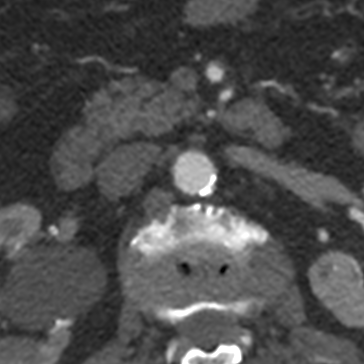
Transverse CT angiography image through the abdomen.
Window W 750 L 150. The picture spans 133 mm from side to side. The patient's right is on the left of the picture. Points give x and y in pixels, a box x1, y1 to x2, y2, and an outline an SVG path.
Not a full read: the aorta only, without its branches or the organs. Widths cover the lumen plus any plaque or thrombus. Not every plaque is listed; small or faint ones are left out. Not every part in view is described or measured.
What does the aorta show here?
[{"segment": "abdominal aorta", "location": "x1=175 y1=153 x2=216 y2=196", "finding": "single lumen, without aneurysm or stenosis", "size": "17 x 14 mm", "wall calcification": "(x=204, y=191), on the left posterior side"}]